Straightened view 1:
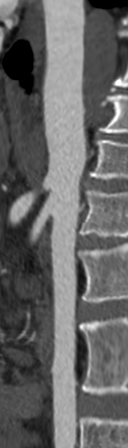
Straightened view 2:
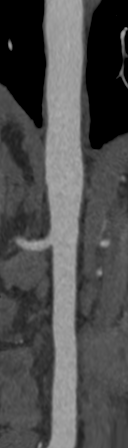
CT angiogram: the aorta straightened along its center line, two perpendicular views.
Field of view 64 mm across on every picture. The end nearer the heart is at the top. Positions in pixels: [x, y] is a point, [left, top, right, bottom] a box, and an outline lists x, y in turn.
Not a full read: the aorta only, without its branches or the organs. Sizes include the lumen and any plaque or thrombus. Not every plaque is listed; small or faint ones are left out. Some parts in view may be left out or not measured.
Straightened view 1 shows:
Aorta from the descending thoracic part to the abdominal part outline [44, 0, 82, 0, 83, 8, 80, 95, 84, 158, 77, 182, 78, 208, 72, 247, 73, 447, 57, 447, 55, 443, 56, 287, 52, 239, 55, 222, 53, 215, 42, 212, 52, 191, 44, 187, 51, 161, 45, 121, 44, 87, 49, 50]: normal, up to about 19 mm wide on this picture.
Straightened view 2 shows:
Aorta from the descending thoracic part to the abdominal part outline [48, 0, 80, 0, 82, 12, 78, 95, 82, 179, 73, 263, 75, 414, 72, 447, 49, 447, 54, 434, 57, 354, 55, 248, 48, 241, 52, 213, 46, 179]: normal, up to about 18 mm wide on this picture.
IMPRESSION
Normal aorta here.